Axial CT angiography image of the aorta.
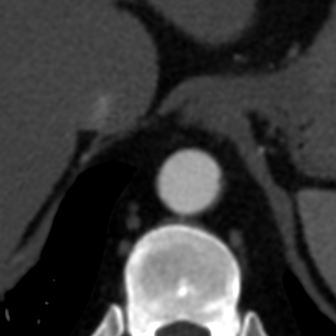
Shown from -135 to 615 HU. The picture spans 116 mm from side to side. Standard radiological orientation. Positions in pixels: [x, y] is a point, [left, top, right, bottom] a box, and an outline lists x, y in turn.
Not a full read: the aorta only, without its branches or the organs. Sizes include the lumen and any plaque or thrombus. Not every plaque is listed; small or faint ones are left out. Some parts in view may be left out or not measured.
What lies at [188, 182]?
Contrast-filled lumen of the aorta.
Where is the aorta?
[159, 152, 218, 211].
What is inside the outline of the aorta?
Contrast-filled lumen: about 350 HU.
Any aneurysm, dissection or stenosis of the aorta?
Single lumen, without aneurysm or stenosis.
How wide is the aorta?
22 x 20 mm.